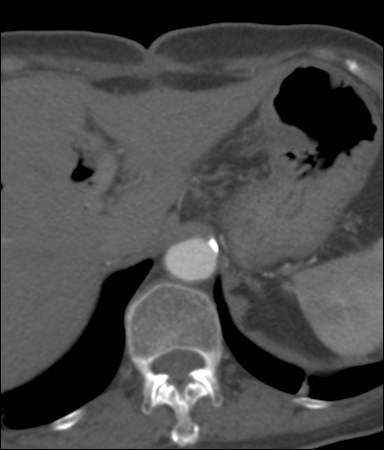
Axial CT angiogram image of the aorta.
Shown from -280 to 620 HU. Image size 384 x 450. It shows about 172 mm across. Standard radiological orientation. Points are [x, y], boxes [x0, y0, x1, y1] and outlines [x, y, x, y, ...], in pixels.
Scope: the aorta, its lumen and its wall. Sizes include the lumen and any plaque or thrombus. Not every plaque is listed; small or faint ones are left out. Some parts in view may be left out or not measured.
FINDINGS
Aorta outline [186, 234, 211, 236, 218, 245, 216, 265, 213, 271, 202, 279, 183, 279, 175, 276, 165, 264, 170, 247]: no aneurysm, dissection or stenosis, measuring 25 by 20 mm. Calcified plaque: [214, 245], on the left anterior side.
Conclusion:
No aneurysm, dissection or stenosis here. Atherosclerosis, with aortic wall calcification.